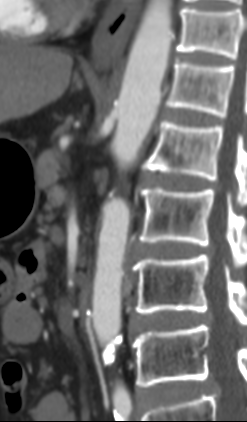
Sagittal CT angiography reformat of the abdominal aorta.
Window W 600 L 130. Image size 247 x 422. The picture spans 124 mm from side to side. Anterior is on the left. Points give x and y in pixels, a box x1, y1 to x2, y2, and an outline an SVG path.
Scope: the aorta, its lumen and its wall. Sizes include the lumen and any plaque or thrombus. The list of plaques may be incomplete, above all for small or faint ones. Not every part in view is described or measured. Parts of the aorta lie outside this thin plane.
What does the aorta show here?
Aorta from the descending thoracic part to the abdominal part outline M145 0H174V43L158 121L144 145L135 171L119 187L131 205L132 224L123 287V338L116 347L113 364H106L94 343L86 316L96 248L93 235L101 200L116 179L108 151L112 131L110 111Z: no aneurysm, dissection or stenosis, greatest width here about 24 mm. Wall calcification: (x=108, y=355); (x=118, y=342).